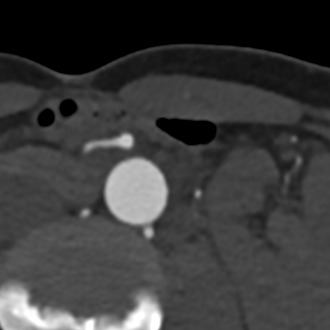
CT angiogram of the abdomen, axial slice.
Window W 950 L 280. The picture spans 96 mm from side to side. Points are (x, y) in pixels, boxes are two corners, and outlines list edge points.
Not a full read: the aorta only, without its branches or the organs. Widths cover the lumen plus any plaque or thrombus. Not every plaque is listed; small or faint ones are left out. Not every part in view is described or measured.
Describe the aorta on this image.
Abdominal aorta: (106, 164)-(165, 223)
- finding: no aneurysm, dissection or stenosis
- size: measuring 18 by 17 mm